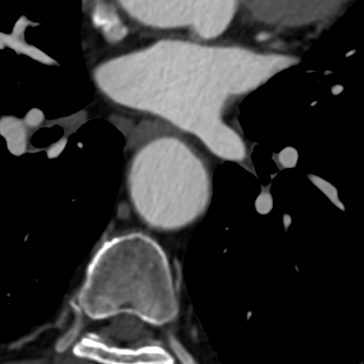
CT angiogram of the chest, axial slice.
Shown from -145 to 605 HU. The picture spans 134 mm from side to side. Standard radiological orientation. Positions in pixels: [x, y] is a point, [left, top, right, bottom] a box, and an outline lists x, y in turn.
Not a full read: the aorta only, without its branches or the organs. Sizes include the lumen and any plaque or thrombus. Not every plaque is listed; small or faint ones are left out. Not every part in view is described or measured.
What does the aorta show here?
[{"segment": "descending aorta", "location": "outline [159, 139, 187, 141, 203, 155, 209, 169, 209, 186, 201, 209, 190, 220, 172, 227, 149, 222, 137, 209, 132, 196, 135, 158]", "finding": "mild dilatation", "size": "33 x 29 mm"}]